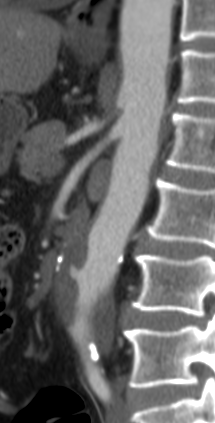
CT angiography of the abdomen, sagittal view.
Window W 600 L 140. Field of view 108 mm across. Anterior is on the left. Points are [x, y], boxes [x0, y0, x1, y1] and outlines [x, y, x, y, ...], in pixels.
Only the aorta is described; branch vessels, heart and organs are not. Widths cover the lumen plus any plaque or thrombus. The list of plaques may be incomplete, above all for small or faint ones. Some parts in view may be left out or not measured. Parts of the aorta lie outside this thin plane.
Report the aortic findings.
Aorta from the descending thoracic part to the abdominal part outline [124, 0, 174, 0, 171, 9, 169, 61, 164, 80, 166, 91, 164, 116, 160, 120, 158, 150, 148, 174, 147, 194, 135, 224, 133, 226, 92, 228, 108, 194, 112, 161, 120, 142, 117, 136, 117, 126, 121, 112, 117, 106, 117, 96, 123, 78, 120, 43]: not aneurysmal, dissected or narrowed, greatest width here about 24 mm.
Abdominal aorta [52, 227, 133, 368]: aneurysmal, up to about 31 mm wide on this picture. Contrast-filled lumen: outline [105, 227, 131, 227, 132, 230, 123, 247, 123, 255, 117, 258, 119, 265, 108, 290, 97, 298, 90, 310, 88, 323, 92, 341, 87, 351, 74, 340, 69, 330, 76, 316, 78, 295, 78, 285, 70, 274, 70, 267, 80, 269, 84, 264, 89, 231], about 240 HU. Non-calcified plaque or thrombus: outline [78, 233, 87, 234, 87, 252, 80, 268, 73, 264, 69, 267, 69, 274, 77, 285, 77, 295, 73, 323, 66, 329, 59, 319, 61, 316, 57, 312, 57, 302, 53, 299, 55, 295, 52, 284, 57, 280, 54, 278, 54, 272, 61, 266, 65, 254, 62, 246]; outline [112, 282, 115, 283, 113, 286, 115, 291, 112, 294, 113, 308, 118, 318, 113, 322, 115, 326, 109, 334, 110, 340, 101, 348, 91, 337, 89, 317, 98, 298, 107, 293]. Calcified plaque: [59, 259]; [95, 355]; [120, 259].